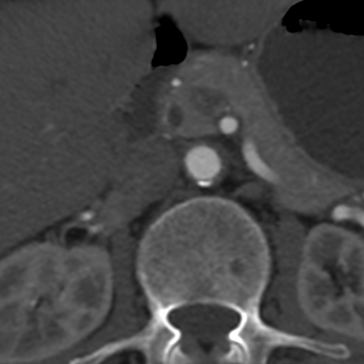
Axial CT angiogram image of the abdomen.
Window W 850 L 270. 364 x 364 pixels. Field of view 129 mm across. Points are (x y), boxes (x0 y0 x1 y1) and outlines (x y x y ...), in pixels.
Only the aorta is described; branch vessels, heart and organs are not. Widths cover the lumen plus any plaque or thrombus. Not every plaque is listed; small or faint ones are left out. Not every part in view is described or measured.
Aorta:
Abdominal aorta outline (194 147 207 147 219 159 219 169 207 188 200 188 195 183 186 165 186 155): single lumen, without aneurysm or stenosis, about 11 mm wide, cut at a slant. Patent lumen: near 370 HU. Wall calcification: (202 183), on the posterior side.
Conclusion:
No aneurysm, dissection or stenosis here. Atherosclerosis, with calcified plaque.